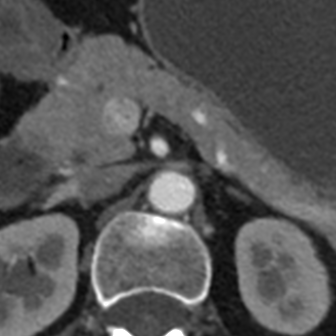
Axial CT angiogram image of the abdomen.
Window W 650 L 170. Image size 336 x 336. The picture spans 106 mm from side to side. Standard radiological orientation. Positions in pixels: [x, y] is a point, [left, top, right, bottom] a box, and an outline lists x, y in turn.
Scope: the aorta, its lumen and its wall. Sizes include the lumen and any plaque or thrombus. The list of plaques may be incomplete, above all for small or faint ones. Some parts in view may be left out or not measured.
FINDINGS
Abdominal aorta [149, 172, 195, 213]: unremarkable, about 14 mm across.
Conclusion:
Normal aorta here.